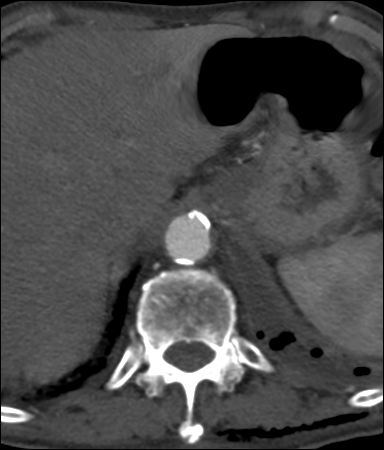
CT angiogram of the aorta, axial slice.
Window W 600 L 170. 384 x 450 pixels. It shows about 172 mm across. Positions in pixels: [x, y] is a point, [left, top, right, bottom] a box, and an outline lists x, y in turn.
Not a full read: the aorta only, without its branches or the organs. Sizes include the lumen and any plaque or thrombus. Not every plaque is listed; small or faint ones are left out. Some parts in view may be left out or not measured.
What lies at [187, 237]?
Patent lumen of the aorta.
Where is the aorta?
[159, 209, 216, 266].
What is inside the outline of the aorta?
Patent lumen: outline [183, 216, 195, 219, 207, 231, 209, 246, 199, 258, 188, 254, 172, 255, 168, 249, 167, 234, 170, 225], 50% of the cross-section, near 250 HU. Wall thickening: outline [177, 210, 182, 210, 183, 215, 173, 219, 168, 226, 165, 235, 168, 255, 165, 255, 159, 243, 159, 231, 164, 220], along the right wall; outline [210, 225, 213, 225, 216, 231, 215, 248, 205, 261, 198, 263, 210, 246], along the left wall. Calcified plaque: [182, 261], on the posterior side; [206, 223], on the left anterior side.
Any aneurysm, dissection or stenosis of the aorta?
Non-enhancing thickening of the wall.
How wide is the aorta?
Diameter about 26 mm.